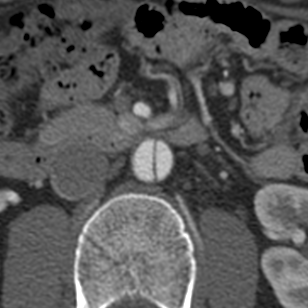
CT angiography of the abdomen, axial slice.
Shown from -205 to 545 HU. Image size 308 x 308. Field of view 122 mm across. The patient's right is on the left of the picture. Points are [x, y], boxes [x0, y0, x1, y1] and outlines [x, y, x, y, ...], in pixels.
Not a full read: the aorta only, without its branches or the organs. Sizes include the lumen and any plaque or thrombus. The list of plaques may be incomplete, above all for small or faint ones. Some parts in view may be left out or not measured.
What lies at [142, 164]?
False lumen of the abdominal aorta.
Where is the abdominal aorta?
[134, 142, 170, 180].
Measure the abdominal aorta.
Diameter about 15 mm.
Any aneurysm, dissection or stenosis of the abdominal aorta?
Dissected, with a true and a false lumen.
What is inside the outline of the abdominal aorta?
True lumen: [164, 160], along the left wall, about 350 HU. False lumen: [142, 164], on the right side, near 350 HU.